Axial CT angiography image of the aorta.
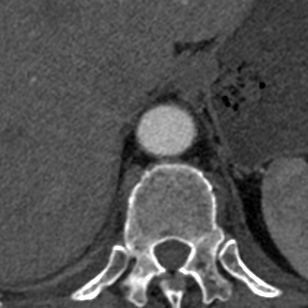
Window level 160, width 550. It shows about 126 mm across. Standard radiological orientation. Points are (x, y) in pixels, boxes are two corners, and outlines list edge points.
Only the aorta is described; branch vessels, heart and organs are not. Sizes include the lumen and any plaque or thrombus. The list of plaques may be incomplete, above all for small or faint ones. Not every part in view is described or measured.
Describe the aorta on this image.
Aorta: outline (158, 106) (176, 106) (191, 118) (194, 136) (176, 154) (148, 151) (139, 142) (138, 126) (141, 118)
- finding: no aneurysm, dissection or stenosis
- size: measuring 24 by 20 mm